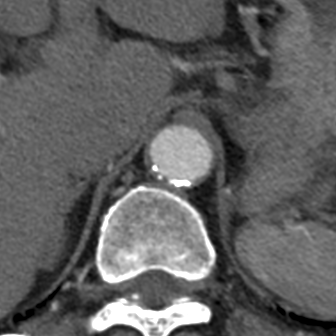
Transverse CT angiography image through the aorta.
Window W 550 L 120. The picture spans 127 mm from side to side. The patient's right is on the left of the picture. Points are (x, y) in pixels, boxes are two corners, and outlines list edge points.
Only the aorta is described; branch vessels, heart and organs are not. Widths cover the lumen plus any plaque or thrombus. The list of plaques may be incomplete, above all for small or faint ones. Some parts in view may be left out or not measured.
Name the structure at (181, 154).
Patent lumen of the aorta.
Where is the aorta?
(152, 128)-(210, 187).
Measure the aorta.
About 23 mm across.
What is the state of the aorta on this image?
Not aneurysmal, dissected or narrowed.
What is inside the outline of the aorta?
Patent lumen: about 230 HU. Wall calcification: (155, 168), on the right side; (179, 183), along the posterior wall.